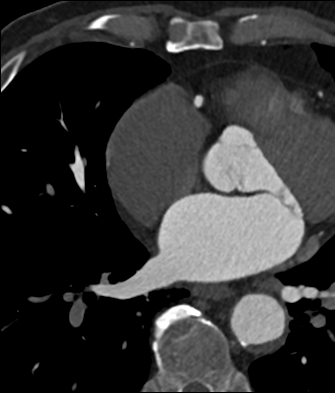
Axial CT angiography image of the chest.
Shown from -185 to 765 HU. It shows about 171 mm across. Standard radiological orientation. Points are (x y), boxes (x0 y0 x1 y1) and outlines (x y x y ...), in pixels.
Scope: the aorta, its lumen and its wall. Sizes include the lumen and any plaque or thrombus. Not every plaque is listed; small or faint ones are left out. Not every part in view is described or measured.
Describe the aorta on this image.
Descending aorta outline (248 295 271 297 282 308 286 316 285 334 277 345 269 349 241 346 236 340 236 334 232 328 234 308): no aneurysm, dissection or stenosis, diameter about 29 mm. Non-calcified plaque or thrombus: outline (281 335 283 337 277 345 269 349 253 349 249 346 250 343 256 345 271 341), on the posterior side, near 40 HU. Calcified plaque: (243 343), on the right posterior side.